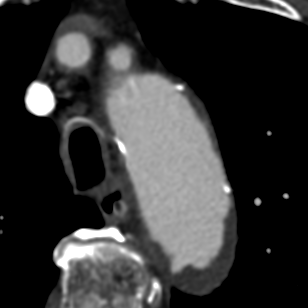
Axial CT angiogram image of the upper chest.
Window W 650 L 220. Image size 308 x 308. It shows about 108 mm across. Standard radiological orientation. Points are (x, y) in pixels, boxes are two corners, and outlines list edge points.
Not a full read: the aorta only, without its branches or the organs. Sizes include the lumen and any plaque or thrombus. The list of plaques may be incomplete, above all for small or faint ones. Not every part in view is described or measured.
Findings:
Aortic arch outline (116, 73) (172, 76) (201, 101) (207, 113) (216, 155) (230, 186) (230, 203) (237, 217) (232, 267) (210, 287) (180, 287) (164, 277) (149, 258) (130, 176) (116, 147) (107, 113) (107, 90): no dissection or stenosis seen; the true width is hard to judge on this cut, cut lengthwise, about 33 mm wide. Patent lumen: outline (116, 73) (129, 73) (137, 93) (133, 73) (166, 78) (176, 90) (173, 102) (183, 95) (205, 123) (230, 206) (222, 245) (202, 268) (187, 264) (173, 271) (143, 222) (125, 163) (132, 153) (115, 136) (107, 113). Non-calcified wall material: outline (187, 90) (201, 101) (207, 121) (196, 115) (184, 95); outline (229, 210) (233, 210) (237, 217) (235, 258) (230, 271) (218, 283) (204, 289) (186, 289) (172, 283) (153, 266) (147, 252) (148, 239) (161, 246) (171, 262) (172, 272) (187, 265) (195, 269) (206, 267) (223, 245) (224, 221). Calcified plaque: (121, 147); (179, 87); (226, 189).
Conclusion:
No dissection or stenosis here. Atherosclerosis, with calcified and non-calcified wall material.